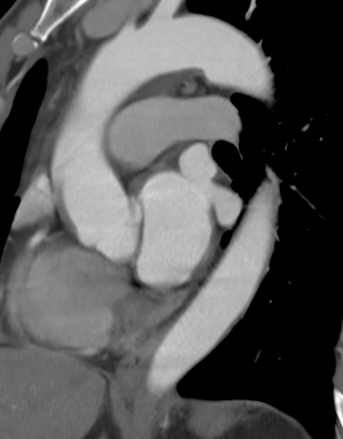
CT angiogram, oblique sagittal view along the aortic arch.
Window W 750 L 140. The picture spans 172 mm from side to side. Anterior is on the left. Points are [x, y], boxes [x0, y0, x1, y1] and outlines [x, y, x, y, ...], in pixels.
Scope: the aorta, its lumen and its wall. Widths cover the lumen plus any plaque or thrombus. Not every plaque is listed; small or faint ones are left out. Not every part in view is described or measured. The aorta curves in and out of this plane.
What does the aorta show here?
Aorta from the ascending part to the arch outline [174, 2, 173, 18, 208, 17, 251, 43, 267, 86, 256, 93, 212, 81, 199, 66, 161, 71, 137, 84, 108, 113, 100, 133, 105, 163, 138, 207, 137, 226, 76, 226, 52, 168, 87, 73, 126, 25, 140, 30, 157, 7]: no dissection or stenosis seen; the true width is hard to judge on this cut, cut off-center by this plane.
Descending thoracic aorta outline [267, 193, 268, 197, 270, 193, 275, 198, 273, 246, 253, 294, 233, 324, 222, 331, 207, 351, 166, 388, 155, 388, 150, 384, 149, 373, 159, 346, 207, 286, 238, 238, 244, 222, 250, 218, 251, 208]: no aneurysm, dissection or stenosis, up to about 22 mm wide on this picture. Non-calcified plaque or thrombus: outline [270, 196, 275, 199, 274, 230, 271, 229, 271, 223, 268, 221, 268, 210, 271, 206, 265, 201, 266, 197], near 110 HU.